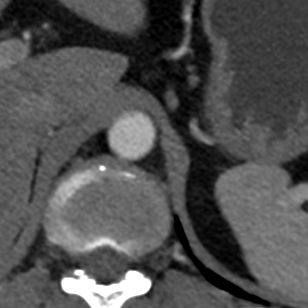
Axial CT angiography image of the aorta.
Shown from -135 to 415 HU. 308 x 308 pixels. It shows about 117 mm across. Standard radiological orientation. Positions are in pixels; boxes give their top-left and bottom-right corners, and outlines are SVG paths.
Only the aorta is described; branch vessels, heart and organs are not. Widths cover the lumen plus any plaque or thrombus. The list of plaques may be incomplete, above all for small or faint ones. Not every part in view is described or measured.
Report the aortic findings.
Aorta: outline M134 114H142L150 122L152 139L149 147L136 157H124L111 144V131L120 119Z
- finding: normal
- size: diameter about 16 mm
- patent lumen: about 230 HU